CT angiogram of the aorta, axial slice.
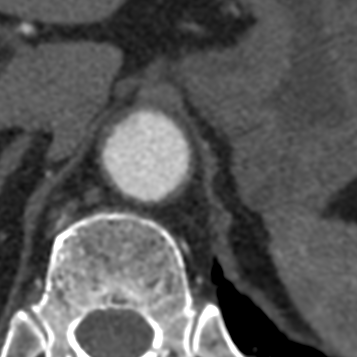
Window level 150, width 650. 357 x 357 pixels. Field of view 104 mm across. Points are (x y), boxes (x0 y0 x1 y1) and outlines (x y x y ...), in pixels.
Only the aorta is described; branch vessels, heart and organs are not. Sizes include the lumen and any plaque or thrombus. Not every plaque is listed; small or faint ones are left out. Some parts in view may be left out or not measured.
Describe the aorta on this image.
Aorta: outline (136 111 158 111 170 116 187 133 192 145 189 175 166 198 129 198 105 174 105 137 124 116)
- finding: single lumen, without aneurysm or stenosis
- size: measuring 26 by 26 mm
- patent lumen: (147 158)